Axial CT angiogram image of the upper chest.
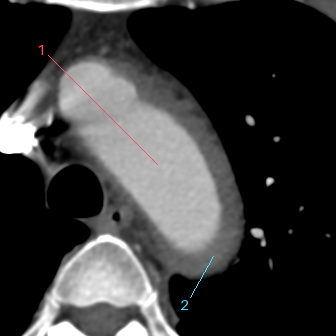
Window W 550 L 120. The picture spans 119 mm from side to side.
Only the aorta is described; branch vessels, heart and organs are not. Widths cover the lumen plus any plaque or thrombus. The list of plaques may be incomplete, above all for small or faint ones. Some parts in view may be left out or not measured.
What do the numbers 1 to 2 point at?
1. Patent lumen of the aortic arch.
2. Non-calcified wall material in the aortic arch.
Mild dilatation of the aortic arch. Atherosclerosis, with non-calcified plaque or thrombus.